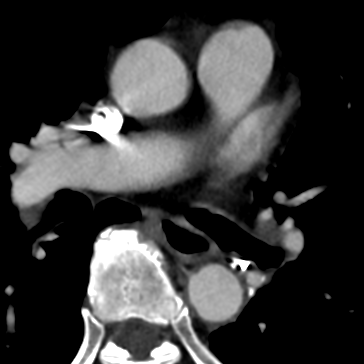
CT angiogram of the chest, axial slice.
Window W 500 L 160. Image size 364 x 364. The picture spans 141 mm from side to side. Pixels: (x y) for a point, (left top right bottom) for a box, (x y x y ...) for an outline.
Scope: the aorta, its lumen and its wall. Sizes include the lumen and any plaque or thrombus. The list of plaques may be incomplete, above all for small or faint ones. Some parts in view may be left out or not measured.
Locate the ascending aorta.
Outline (141 42 157 42 166 47 185 71 182 99 162 112 122 108 115 95 115 68).
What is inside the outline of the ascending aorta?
Lumen: near 250 HU.
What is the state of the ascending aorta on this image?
No aneurysm, dissection or stenosis.
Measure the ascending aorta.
Diameter about 28 mm.
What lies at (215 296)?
Lumen of the descending aorta.
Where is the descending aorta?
Outline (231 256 244 256 247 259 244 277 251 287 251 296 235 319 227 322 204 321 191 310 188 301 191 275 200 266 223 263).
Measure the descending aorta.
Measuring 28 by 24 mm.
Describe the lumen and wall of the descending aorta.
Lumen: outline (209 266 217 267 221 278 235 278 240 290 240 302 235 312 219 319 206 319 190 298 190 278). Non-calcified wall material: outline (236 269 246 279 246 306 235 319 221 322 221 318 235 313 241 302 238 280 230 272), on the left side. Wall calcification: (244 264), on the left anterior side; (251 292), on the left side.
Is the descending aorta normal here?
Not aneurysmal, dissected or narrowed.